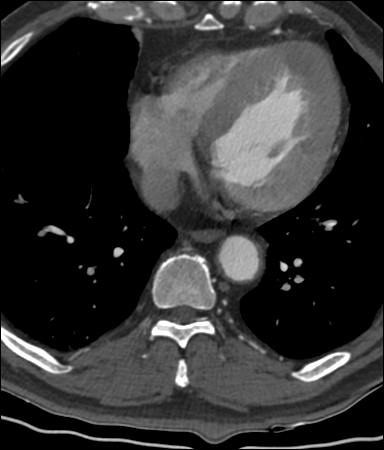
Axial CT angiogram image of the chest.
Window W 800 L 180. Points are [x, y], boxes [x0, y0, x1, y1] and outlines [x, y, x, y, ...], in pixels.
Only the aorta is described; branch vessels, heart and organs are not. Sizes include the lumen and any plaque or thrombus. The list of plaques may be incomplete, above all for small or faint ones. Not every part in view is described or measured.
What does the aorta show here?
Descending thoracic aorta [222, 237, 263, 282]: no aneurysm, dissection or stenosis. Patent lumen: outline [233, 237, 245, 239, 252, 244, 255, 250, 257, 267, 249, 278, 233, 278, 227, 274, 222, 263, 222, 251, 227, 244, 227, 240], near 320 HU. Non-calcified plaque or thrombus: outline [257, 249, 263, 257, 263, 269, 260, 275, 250, 282, 234, 281, 233, 279, 241, 281, 249, 279, 257, 270], along the left posterior wall, near 50 HU.